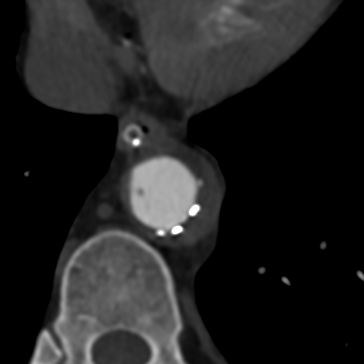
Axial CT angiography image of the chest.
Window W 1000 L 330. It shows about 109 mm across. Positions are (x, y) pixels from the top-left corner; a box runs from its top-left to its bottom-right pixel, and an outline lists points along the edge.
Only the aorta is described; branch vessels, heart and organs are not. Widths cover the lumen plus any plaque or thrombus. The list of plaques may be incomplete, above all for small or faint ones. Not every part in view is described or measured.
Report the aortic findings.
[{"segment": "descending thoracic aorta", "location": "outline (166, 153) (192, 153) (202, 158) (218, 179) (218, 219) (193, 244) (165, 244) (157, 240) (129, 206) (131, 170) (147, 158)", "finding": "dissection, with two lumens", "size": "measuring 29 by 27 mm", "true lumen": "(160, 189), along the right anterior wall, near 500 HU", "false lumen": "outline (177, 153) (192, 153) (201, 158) (218, 179) (218, 219) (201, 240) (192, 244) (165, 244) (159, 240) (161, 236) (181, 232) (183, 223) (201, 207) (195, 200) (203, 181) (175, 157), on the left side, near 40 HU"}]